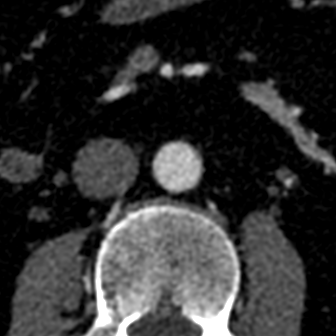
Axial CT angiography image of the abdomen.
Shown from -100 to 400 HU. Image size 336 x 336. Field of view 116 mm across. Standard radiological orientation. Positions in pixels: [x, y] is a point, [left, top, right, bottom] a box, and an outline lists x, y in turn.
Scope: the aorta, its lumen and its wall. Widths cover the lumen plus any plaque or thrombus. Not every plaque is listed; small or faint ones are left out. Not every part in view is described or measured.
Aorta:
Abdominal aorta [155, 145, 199, 188]: normal, measuring 16 by 15 mm. Contrast-filled lumen: near 250 HU.
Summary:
Normal aorta here.